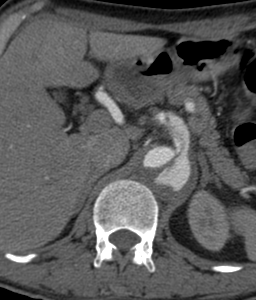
Axial CT angiography image of the aorta.
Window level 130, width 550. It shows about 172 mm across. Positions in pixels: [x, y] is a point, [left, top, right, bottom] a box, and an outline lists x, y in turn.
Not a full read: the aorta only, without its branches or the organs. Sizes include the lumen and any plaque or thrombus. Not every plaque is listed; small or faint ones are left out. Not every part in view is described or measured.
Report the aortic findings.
[{"segment": "aorta", "location": "[142, 145, 189, 192]", "finding": "dissection", "size": "about 32 mm across", "true lumen": "outline [157, 147, 168, 148, 173, 151, 173, 155, 158, 166, 144, 165, 145, 156], along the right anterior wall, near 260 HU", "false lumen": "outline [184, 151, 184, 155, 188, 162, 186, 164, 189, 168, 185, 181, 177, 187, 173, 186, 168, 181, 165, 183, 160, 180, 161, 177, 165, 177, 169, 182, 171, 180, 168, 174, 169, 172, 174, 172, 172, 170, 176, 167, 176, 163, 181, 158, 180, 156], on the left side, about 230 HU", "non-calcified plaque or thrombus": "[150, 174], on the right posterior side, about 60 HU"}]